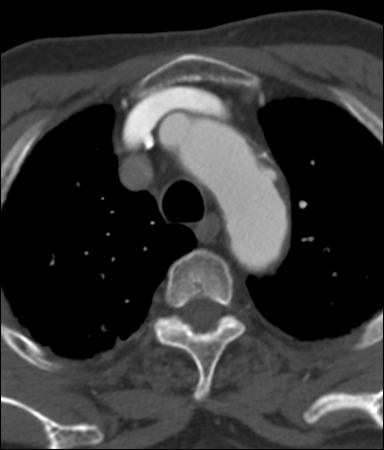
Axial CT angiogram image of the upper chest.
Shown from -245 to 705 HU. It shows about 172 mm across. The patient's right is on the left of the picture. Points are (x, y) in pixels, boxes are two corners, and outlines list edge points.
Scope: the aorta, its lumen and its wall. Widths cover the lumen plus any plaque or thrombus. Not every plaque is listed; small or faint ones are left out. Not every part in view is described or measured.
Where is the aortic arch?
Outline (173, 111) (185, 111) (194, 117) (224, 122) (260, 146) (270, 157) (288, 208) (287, 249) (282, 260) (272, 269) (248, 269) (239, 262) (231, 251) (222, 210) (215, 196) (204, 185) (198, 183) (182, 166) (179, 158) (159, 141) (161, 121).
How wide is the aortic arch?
Seen along its length, about 30 mm in width.
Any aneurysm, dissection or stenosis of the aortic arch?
Single lumen, without aneurysm or stenosis.
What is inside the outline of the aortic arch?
Contrast-filled lumen: near 380 HU. Non-calcified plaque or thrombus: (257, 149); (264, 161); (278, 185).